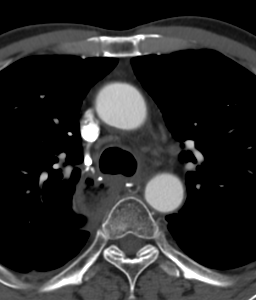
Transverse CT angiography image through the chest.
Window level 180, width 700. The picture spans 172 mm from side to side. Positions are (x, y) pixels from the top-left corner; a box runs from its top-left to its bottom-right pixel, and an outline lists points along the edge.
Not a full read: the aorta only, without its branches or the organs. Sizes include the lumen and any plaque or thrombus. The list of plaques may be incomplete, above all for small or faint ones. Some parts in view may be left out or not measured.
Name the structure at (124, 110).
Lumen of the ascending aorta.
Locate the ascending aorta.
(96, 83)-(145, 129).
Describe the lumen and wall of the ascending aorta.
Lumen: near 360 HU.
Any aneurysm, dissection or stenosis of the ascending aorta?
Not aneurysmal, dissected or narrowed.
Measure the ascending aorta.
Diameter about 33 mm.
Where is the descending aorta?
(145, 174)-(182, 211).
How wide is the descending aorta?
Measuring 26 by 26 mm.
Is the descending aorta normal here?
No aneurysm, dissection or stenosis.
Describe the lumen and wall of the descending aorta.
Lumen: near 340 HU.